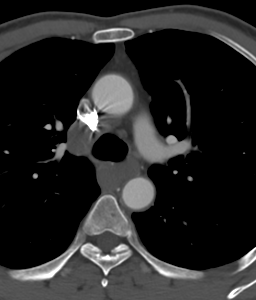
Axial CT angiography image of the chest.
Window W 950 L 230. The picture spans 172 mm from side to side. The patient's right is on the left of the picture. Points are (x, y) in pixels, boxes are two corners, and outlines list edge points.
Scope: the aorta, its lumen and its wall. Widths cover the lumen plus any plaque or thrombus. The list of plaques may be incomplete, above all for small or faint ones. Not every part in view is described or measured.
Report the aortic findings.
[{"segment": "ascending aorta", "location": "(93, 75)-(132, 113)", "finding": "normal", "size": "about 27 mm across", "contrast-filled lumen": "near 360 HU"},
{"segment": "descending aorta", "location": "(123, 178)-(152, 207)", "finding": "normal", "size": "diameter about 20 mm", "contrast-filled lumen": "about 340 HU"}]